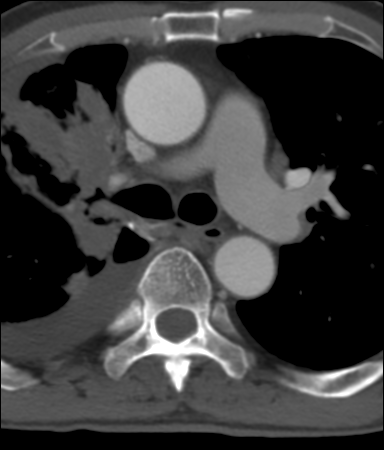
Axial CT angiography image of the chest.
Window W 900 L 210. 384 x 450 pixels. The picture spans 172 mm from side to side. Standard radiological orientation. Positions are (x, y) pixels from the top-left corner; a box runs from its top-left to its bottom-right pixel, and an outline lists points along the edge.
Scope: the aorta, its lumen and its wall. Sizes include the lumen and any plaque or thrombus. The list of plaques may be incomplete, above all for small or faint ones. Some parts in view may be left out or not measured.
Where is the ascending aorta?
(125, 63)-(203, 143).
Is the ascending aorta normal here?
Borderline calibre; not dissected or narrowed.
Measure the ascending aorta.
Measuring 37 by 35 mm.
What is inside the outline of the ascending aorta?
Contrast-filled lumen: near 370 HU.
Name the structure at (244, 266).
Contrast-filled lumen of the descending aorta.
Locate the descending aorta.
(216, 239)-(272, 294).
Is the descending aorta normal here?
Not aneurysmal, dissected or narrowed.
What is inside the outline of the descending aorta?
Contrast-filled lumen: near 310 HU.
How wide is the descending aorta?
26 x 24 mm.